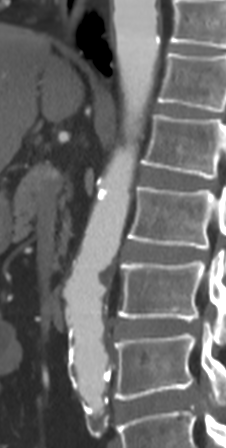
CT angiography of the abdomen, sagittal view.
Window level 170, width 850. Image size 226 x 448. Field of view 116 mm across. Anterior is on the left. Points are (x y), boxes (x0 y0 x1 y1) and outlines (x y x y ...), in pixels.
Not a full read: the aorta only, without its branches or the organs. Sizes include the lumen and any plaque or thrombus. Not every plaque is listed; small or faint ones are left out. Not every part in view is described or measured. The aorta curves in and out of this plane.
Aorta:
Aorta from the descending thoracic part to the diaphragm outline (110 0 157 0 157 6 160 8 158 67 152 71 151 86 141 108 138 132 135 135 130 135 126 130 126 100 121 71 117 70): no aneurysm, dissection or stenosis, greatest width here about 24 mm. Wall calcification: (157 39).
Abdominal aorta outline (126 147 134 147 134 164 127 188 129 197 112 278 102 297 107 308 104 325 112 355 108 400 83 398 70 388 70 346 65 325 66 301 62 293 97 203 100 188 96 183 108 172 118 149): no aneurysm, dissection or stenosis, greatest width here about 22 mm. Non-calcified wall material: (103 315); outline (110 263 113 264 112 278 106 288 99 281 99 272); outline (104 331 108 333 111 346 110 354 105 351 101 341). Wall calcification: (71 352); (100 195); (107 376); (107 399).
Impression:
No aneurysm, dissection or stenosis here. Atherosclerosis, with calcified plaque and non-calcified plaque or thrombus.